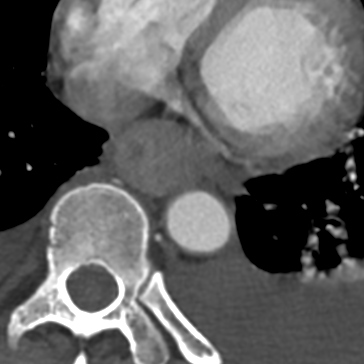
Axial CT angiography image of the chest.
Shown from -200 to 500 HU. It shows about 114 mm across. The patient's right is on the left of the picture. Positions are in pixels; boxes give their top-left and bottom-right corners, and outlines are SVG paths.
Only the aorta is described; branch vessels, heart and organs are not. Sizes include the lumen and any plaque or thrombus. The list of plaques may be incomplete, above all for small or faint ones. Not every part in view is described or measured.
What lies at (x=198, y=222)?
Contrast-filled lumen of the descending aorta.
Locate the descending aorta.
x1=167 y1=192 x2=228 y2=251.
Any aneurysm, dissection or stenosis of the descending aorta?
Single lumen, without aneurysm or stenosis.
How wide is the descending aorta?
Measuring 20 by 18 mm.
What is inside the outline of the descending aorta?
Contrast-filled lumen: about 300 HU.